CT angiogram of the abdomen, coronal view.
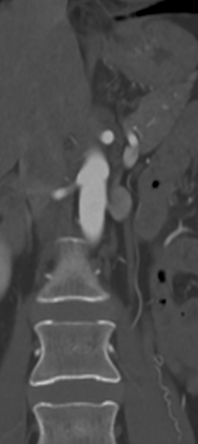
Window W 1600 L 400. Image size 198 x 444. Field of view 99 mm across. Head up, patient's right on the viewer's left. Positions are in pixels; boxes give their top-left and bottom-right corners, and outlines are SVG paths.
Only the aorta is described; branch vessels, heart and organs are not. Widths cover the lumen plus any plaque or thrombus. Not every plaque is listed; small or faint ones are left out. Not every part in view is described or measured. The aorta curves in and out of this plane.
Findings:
Abdominal aorta x1=77 y1=153 x2=108 y2=240: normal, up to about 14 mm wide on this picture.
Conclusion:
Normal aorta here.